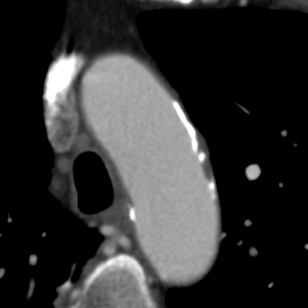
Transverse CT angiogram image through the upper chest.
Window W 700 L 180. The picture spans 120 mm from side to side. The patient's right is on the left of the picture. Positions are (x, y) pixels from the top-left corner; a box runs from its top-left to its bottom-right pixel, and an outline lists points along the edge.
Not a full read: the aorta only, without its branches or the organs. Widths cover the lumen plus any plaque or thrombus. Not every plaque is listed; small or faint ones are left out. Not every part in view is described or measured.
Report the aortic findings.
Aortic arch: outline (110, 56) (137, 61) (180, 104) (204, 152) (202, 171) (216, 185) (214, 251) (205, 269) (184, 281) (164, 281) (155, 272) (138, 240) (136, 224) (129, 217) (129, 189) (86, 117) (81, 78) (97, 61)
- finding: single lumen, without aneurysm or stenosis
- size: cut lengthwise, about 33 mm wide
- contrast-filled lumen: near 270 HU
- wall calcification: (132, 215); (191, 130); (211, 186)